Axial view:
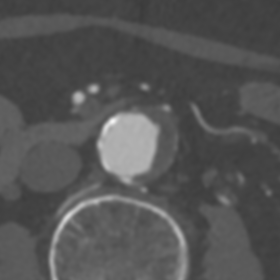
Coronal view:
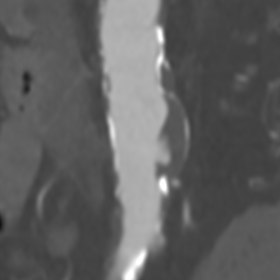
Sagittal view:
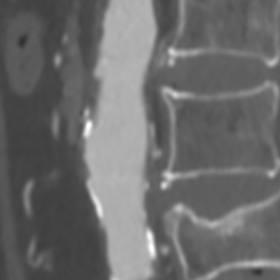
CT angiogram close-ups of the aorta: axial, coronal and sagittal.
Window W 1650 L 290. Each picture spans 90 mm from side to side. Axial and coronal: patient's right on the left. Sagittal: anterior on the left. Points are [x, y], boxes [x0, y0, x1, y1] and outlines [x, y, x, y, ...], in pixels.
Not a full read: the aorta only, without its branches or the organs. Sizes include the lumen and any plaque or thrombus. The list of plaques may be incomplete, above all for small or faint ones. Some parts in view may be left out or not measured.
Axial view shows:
Abdominal aorta: outline [128, 100, 163, 108, 176, 129, 176, 157, 170, 168, 143, 182, 128, 182, 109, 172, 94, 140, 94, 130, 103, 111]
- finding: aneurysm
- size: measuring 28 by 26 mm
- patent lumen: outline [128, 113, 139, 113, 158, 128, 156, 150, 145, 172, 135, 170, 133, 164, 115, 166, 114, 171, 109, 172, 113, 163, 97, 142, 101, 134, 117, 122, 119, 115]
- non-calcified wall material: outline [139, 104, 163, 108, 176, 129, 176, 157, 170, 168, 143, 182, 139, 182, 138, 177, 150, 168, 157, 150, 159, 128, 143, 114, 133, 111], on the left side, near 40 HU
Summary:
Aneurysm of the abdominal aorta. Non-calcified plaque or thrombus.